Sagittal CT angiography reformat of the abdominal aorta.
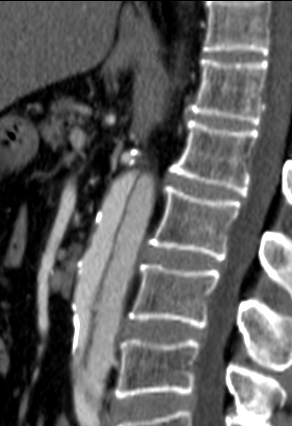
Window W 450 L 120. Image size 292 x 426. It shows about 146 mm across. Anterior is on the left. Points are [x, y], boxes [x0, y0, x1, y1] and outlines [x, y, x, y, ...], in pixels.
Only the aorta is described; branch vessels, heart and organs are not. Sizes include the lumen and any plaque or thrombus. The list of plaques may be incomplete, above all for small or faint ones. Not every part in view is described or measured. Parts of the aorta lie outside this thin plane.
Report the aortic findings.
Abdominal aorta outline [124, 175, 150, 179, 150, 208, 120, 301, 122, 326, 112, 362, 102, 380, 102, 390, 100, 394, 75, 394, 72, 308, 80, 268, 77, 263, 92, 244, 97, 229, 97, 210, 103, 209, 100, 205, 105, 204, 113, 183]: dissection, greatest width here about 25 mm. True lumen: outline [124, 175, 135, 179, 124, 201, 92, 299, 88, 336, 76, 362, 74, 353, 80, 347, 83, 323, 75, 303, 83, 298, 75, 293, 79, 275, 87, 264, 87, 252, 97, 224, 105, 216, 107, 196, 113, 183], near 210 HU. False lumen: outline [142, 177, 150, 179, 150, 208, 120, 301, 118, 326, 112, 340, 112, 362, 102, 380, 102, 388, 96, 385, 100, 394, 92, 394, 79, 385, 82, 383, 81, 372, 88, 367, 98, 323, 95, 306, 102, 298, 104, 280, 115, 258, 117, 236, 129, 211, 129, 201], near 180 HU. Non-calcified plaque or thrombus: outline [91, 318, 95, 318, 97, 323, 93, 331, 92, 346, 85, 351]; outline [111, 250, 114, 251, 114, 258, 105, 271, 105, 263]. Wall calcification: [76, 323]; [80, 264]; [98, 217].